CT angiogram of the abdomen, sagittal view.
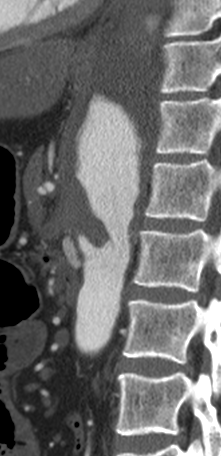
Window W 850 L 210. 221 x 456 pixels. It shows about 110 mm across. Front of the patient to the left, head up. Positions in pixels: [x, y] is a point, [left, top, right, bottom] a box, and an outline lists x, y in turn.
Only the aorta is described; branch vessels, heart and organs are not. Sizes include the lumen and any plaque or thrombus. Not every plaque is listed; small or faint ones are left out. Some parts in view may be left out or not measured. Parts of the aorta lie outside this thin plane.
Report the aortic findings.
Aorta from the descending thoracic part to the abdominal part [59, 0, 161, 272]: aneurysmal, up to about 44 mm wide on this picture. Lumen: [107, 159]. Non-calcified plaque or thrombus: [131, 66].
Abdominal aorta [76, 261, 123, 351]: single lumen, without aneurysm or stenosis, up to about 20 mm wide on this picture.